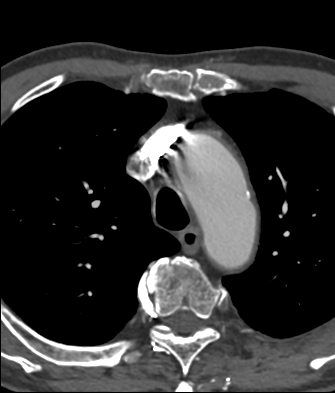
CT angiography of the upper chest, axial slice.
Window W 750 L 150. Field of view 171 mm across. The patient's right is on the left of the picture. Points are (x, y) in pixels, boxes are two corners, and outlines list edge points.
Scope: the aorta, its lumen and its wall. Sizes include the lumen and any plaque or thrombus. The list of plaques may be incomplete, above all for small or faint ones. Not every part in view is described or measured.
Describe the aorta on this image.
Aortic arch (172, 131)-(256, 271): not aneurysmal, dissected or narrowed, seen along its length, about 31 mm in width. Lumen: about 260 HU. Non-calcified wall material: (218, 267); (243, 267). Calcified plaque: (248, 193).